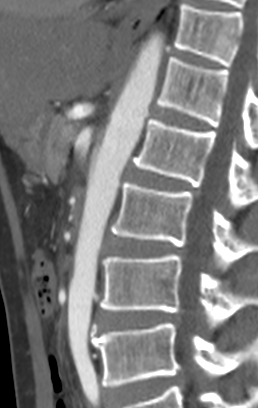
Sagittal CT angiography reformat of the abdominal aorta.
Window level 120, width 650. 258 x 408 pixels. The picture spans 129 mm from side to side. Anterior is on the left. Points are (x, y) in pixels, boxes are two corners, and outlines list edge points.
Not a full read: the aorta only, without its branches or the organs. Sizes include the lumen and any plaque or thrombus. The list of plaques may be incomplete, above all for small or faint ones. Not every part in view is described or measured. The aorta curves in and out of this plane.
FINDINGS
Aorta from the diaphragm to the abdominal part outline (153, 34) (163, 35) (155, 86) (138, 141) (122, 169) (103, 232) (103, 247) (96, 262) (95, 298) (91, 302) (87, 342) (91, 363) (75, 363) (69, 344) (68, 293) (76, 271) (75, 250) (91, 155) (136, 58): no aneurysm, dissection or stenosis, up to about 18 mm wide on this picture.
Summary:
No aneurysm, dissection or stenosis here.